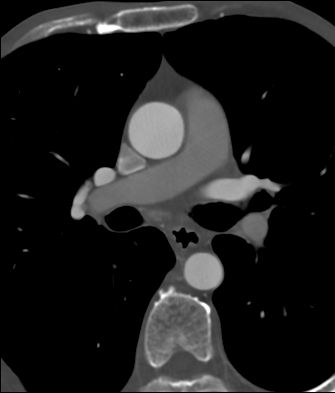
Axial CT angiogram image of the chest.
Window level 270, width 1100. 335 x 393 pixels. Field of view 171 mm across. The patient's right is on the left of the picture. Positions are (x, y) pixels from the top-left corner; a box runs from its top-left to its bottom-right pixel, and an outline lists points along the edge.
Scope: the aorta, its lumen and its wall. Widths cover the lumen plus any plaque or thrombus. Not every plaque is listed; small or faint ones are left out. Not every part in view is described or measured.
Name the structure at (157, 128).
Lumen of the proximal ascending aorta.
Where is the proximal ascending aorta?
(130, 102)-(182, 158).
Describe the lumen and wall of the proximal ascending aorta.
Lumen: near 450 HU.
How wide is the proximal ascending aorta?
About 28 mm across.
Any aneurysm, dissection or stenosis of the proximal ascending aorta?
Not aneurysmal, dissected or narrowed.
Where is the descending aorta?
(185, 253)-(220, 289).
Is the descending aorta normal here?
No aneurysm, dissection or stenosis.
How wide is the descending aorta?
Diameter about 19 mm.
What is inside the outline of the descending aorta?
Lumen: near 410 HU.